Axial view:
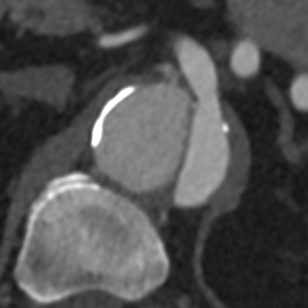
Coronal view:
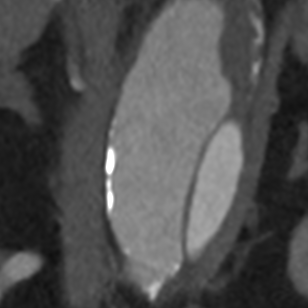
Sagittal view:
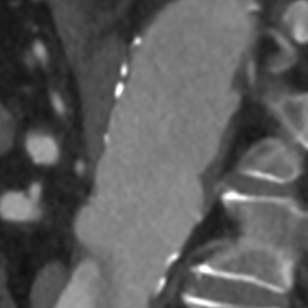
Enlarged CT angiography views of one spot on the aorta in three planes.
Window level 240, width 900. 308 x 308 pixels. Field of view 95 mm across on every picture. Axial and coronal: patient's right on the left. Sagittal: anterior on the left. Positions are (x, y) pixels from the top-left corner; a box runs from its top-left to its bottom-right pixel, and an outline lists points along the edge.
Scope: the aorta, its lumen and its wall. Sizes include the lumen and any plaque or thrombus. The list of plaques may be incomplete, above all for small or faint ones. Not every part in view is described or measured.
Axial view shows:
Aorta outline (160, 82) (213, 95) (228, 123) (228, 165) (224, 180) (200, 204) (179, 206) (141, 198) (97, 167) (91, 148) (91, 127) (101, 107) (126, 84) (150, 86): dissected, with a true and a false lumen, measuring 45 by 37 mm. True lumen: outline (197, 91) (213, 95) (219, 102) (223, 119) (219, 132) (228, 139) (228, 165) (224, 180) (204, 202) (179, 206) (173, 200) (173, 193) (184, 167) (190, 121) (199, 106), along the left wall. False lumen: outline (160, 82) (176, 84) (187, 95) (191, 104) (185, 123) (187, 137) (171, 178) (146, 191) (132, 191) (97, 167) (95, 150) (104, 143) (108, 117) (139, 88), along the right wall, about 250 HU. Non-calcified plaque or thrombus: outline (173, 178) (176, 185) (171, 200) (160, 202) (138, 195), on the posterior side. Wall calcification: (96, 134), along the right anterior wall; (225, 128), along the left wall.
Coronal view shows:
Aorta from the diaphragm to the abdominal part outline (175, 0) (256, 2) (265, 28) (259, 31) (263, 51) (256, 54) (254, 100) (246, 107) (250, 111) (241, 128) (243, 171) (228, 212) (215, 235) (195, 258) (182, 263) (158, 295) (143, 295) (130, 278) (127, 257) (106, 215) (108, 176) (103, 167) (110, 124) (138, 48): dissected, with a true and a false lumen, up to about 42 mm wide on this picture. True lumen: (218, 176). False lumen: (168, 105), about 240 HU. Non-calcified plaque or thrombus: (235, 49). Wall calcification: (110, 165).
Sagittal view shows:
Aorta from the diaphragm to the abdominal part outline (176, 0) (252, 0) (262, 7) (251, 13) (251, 39) (232, 86) (242, 102) (225, 123) (232, 138) (210, 177) (201, 220) (147, 307) (53, 307) (85, 254) (77, 237) (81, 203) (96, 192) (101, 137) (114, 86) (124, 79) (122, 64) (133, 59) (137, 36): part of a dissection that this cut does not show well, up to about 36 mm wide on this picture. True lumen: (83, 290). False lumen: (132, 296); (165, 134). Non-calcified plaque or thrombus: (208, 172). Wall calcification: (119, 89); (161, 282); (174, 256).
Conclusion:
Dissection of the aorta. Calcified plaque.